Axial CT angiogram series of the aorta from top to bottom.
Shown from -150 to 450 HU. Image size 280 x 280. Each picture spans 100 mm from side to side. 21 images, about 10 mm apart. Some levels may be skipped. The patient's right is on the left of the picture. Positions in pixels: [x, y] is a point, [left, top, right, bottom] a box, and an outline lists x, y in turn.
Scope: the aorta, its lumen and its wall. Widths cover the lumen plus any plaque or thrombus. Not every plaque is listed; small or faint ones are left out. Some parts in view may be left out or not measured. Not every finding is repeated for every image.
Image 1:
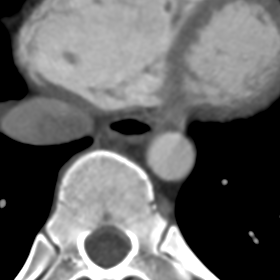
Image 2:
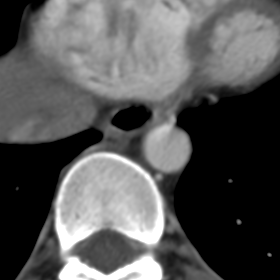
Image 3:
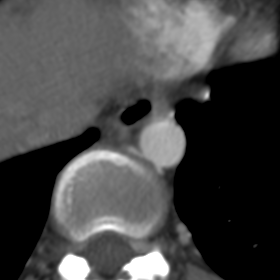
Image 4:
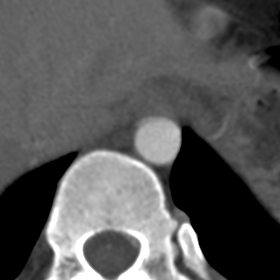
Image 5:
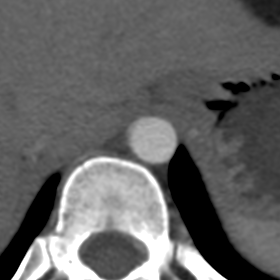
Image 1. Descending aorta [148, 133, 191, 177]: unremarkable, 16 x 16 mm.
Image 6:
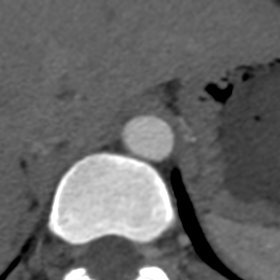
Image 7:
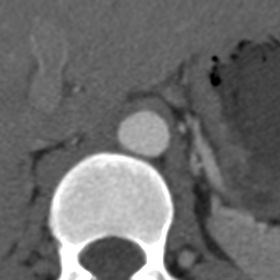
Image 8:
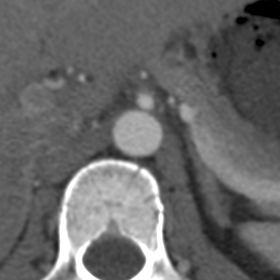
Image 8. Aorta [115, 111, 161, 153]: unremarkable, 17 x 15 mm.
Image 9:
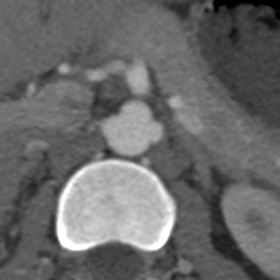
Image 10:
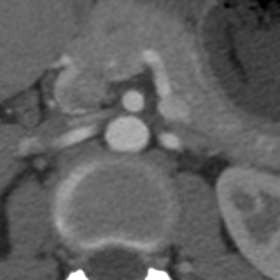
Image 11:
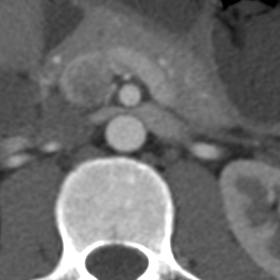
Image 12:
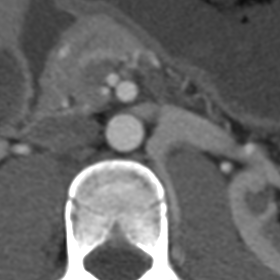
Image 9. Abdominal aorta [103, 103, 161, 153]: unremarkable, about 18 mm across.
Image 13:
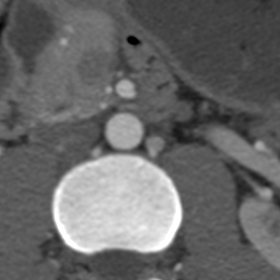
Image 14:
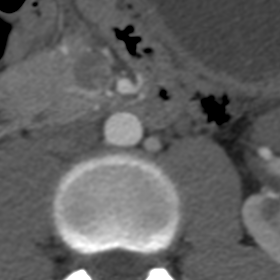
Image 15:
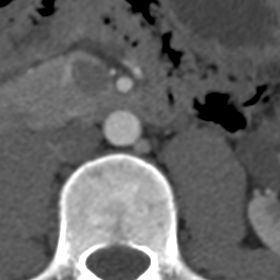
Image 15. Abdominal aorta [105, 111, 138, 144]: normal, 12 x 12 mm.
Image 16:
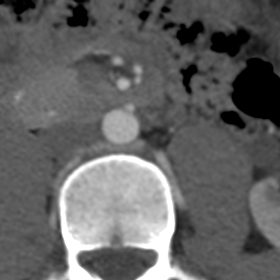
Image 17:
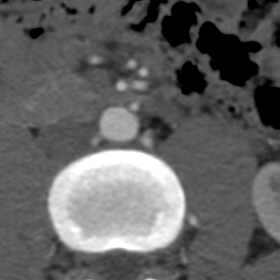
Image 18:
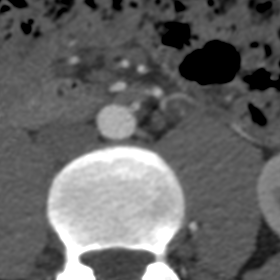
Image 18. Abdominal aorta [100, 105, 132, 138]: normal, measuring 13 by 12 mm.
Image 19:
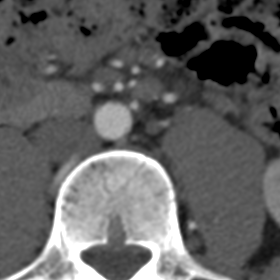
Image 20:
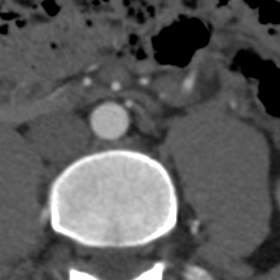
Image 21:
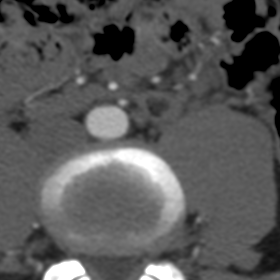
Image 20. Abdominal aorta [92, 105, 127, 138]: unremarkable, 13 x 12 mm.
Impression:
Normal aorta on these images.